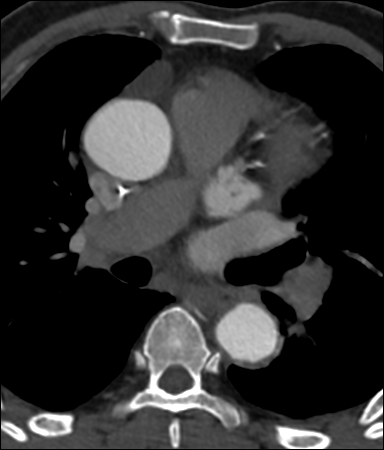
Axial CT angiogram image of the chest.
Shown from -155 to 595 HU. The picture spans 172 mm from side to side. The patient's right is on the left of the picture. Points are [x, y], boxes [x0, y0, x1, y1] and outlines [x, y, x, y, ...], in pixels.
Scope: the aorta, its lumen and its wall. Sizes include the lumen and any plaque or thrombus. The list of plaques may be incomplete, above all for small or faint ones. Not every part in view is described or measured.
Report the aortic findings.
Ascending aorta: [86, 101, 170, 179]
- finding: borderline in width, below aneurysm size; no dissection or stenosis
- size: about 37 mm across
- patent lumen: near 350 HU
Descending thoracic aorta: [216, 303, 276, 360]
- finding: no aneurysm, dissection or stenosis
- size: measuring 27 by 25 mm